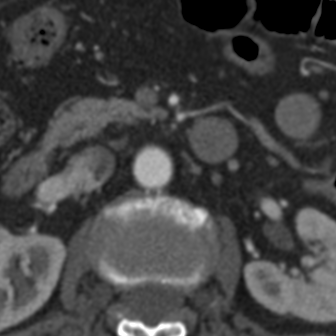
Transverse CT angiogram image through the abdomen.
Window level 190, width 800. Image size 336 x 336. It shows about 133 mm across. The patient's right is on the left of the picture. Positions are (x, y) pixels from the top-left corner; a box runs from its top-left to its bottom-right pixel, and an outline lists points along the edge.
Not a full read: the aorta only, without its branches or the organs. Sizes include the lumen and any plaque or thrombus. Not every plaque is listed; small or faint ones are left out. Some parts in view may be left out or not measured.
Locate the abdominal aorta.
(134, 148)-(170, 187).
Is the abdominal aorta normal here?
No aneurysm, dissection or stenosis.
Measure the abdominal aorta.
Measuring 16 by 15 mm.
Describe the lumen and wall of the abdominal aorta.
Contrast-filled lumen: about 340 HU.